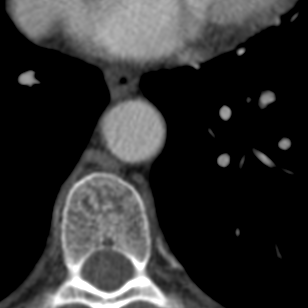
Transverse CT angiography image through the chest.
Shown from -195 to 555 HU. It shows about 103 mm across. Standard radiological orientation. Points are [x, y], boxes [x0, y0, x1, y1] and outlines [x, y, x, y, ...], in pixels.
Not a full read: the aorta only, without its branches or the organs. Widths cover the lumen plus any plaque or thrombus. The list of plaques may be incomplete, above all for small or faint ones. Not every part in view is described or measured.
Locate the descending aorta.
[104, 101, 161, 160].
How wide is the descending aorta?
About 20 mm across.
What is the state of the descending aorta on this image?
Not aneurysmal, dissected or narrowed.
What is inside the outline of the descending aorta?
Lumen: near 270 HU.